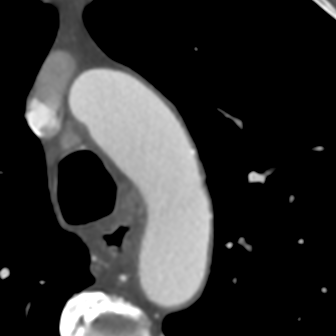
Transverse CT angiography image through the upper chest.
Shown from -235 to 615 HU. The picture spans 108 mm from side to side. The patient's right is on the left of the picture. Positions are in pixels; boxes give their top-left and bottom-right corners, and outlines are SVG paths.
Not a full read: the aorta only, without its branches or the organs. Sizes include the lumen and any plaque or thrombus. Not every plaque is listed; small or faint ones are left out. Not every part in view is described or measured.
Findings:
Aortic arch outline M91 69L120 71L145 86L173 114L191 148L200 187L208 203V242L202 280L181 303L163 305L142 285L140 253L149 226L147 197L70 108L74 82Z: single lumen, without aneurysm or stenosis, cut lengthwise, about 24 mm wide. Patent lumen: about 410 HU.
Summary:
No aneurysm, dissection or stenosis here.